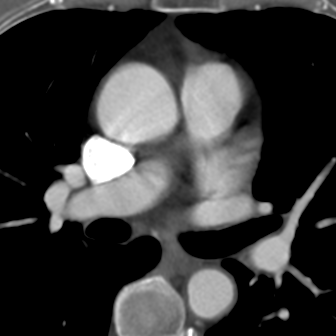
CT angiogram of the chest, axial slice.
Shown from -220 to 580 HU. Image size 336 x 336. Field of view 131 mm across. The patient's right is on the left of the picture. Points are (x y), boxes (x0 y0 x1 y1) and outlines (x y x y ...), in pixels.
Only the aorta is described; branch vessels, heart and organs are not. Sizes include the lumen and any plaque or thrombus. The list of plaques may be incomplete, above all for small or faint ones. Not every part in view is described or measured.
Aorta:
Ascending aorta (101 67 175 144): not aneurysmal, dissected or narrowed, 31 x 29 mm.
Descending aorta (190 272 230 314): single lumen, without aneurysm or stenosis, diameter about 17 mm.
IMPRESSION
No aneurysm, dissection or stenosis here.